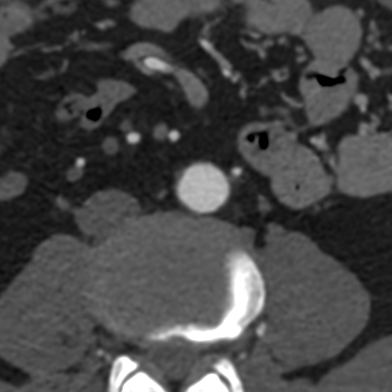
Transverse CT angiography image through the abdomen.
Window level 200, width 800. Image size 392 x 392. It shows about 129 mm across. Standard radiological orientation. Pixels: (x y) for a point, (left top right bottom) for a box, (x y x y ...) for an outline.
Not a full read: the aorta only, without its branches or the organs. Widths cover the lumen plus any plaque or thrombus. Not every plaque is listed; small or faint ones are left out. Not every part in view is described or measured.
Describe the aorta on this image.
Abdominal aorta (179 165 226 211): no aneurysm, dissection or stenosis, 16 x 15 mm.